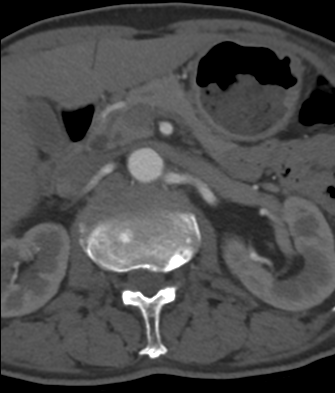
CT angiogram of the abdomen, axial slice.
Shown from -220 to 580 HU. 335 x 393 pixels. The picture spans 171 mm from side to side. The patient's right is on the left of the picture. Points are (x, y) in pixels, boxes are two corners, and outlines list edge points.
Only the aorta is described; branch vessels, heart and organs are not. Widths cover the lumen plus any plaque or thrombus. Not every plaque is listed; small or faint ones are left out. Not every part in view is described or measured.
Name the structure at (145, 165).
Lumen of the abdominal aorta.
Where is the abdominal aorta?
Outline (142, 149) (151, 149) (161, 160) (160, 173) (148, 180) (140, 180) (131, 172) (130, 168) (130, 157).
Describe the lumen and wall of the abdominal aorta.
Lumen: about 290 HU.
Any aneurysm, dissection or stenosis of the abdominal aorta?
No aneurysm, dissection or stenosis.
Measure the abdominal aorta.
About 17 mm across.